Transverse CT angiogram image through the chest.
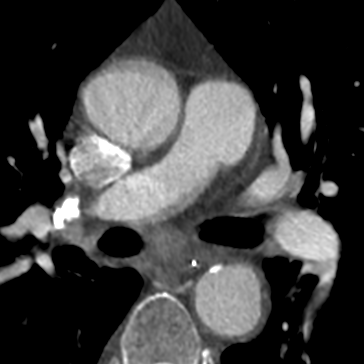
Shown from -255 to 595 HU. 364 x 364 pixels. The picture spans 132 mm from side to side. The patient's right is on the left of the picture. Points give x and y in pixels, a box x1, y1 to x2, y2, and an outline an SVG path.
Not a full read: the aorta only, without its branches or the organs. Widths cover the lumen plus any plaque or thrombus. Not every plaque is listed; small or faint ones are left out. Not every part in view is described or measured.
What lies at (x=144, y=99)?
Contrast-filled lumen of the proximal ascending aorta.
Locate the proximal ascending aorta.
x1=84 y1=65 x2=178 y2=147.
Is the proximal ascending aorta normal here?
No aneurysm, dissection or stenosis.
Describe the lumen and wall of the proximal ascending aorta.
Contrast-filled lumen: near 330 HU.
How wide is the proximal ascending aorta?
Diameter about 33 mm.
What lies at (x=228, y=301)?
Contrast-filled lumen of the descending thoracic aorta.
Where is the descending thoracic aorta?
x1=192 y1=265 x2=267 y2=340.
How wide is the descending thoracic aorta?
28 x 28 mm.
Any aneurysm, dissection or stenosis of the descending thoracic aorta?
No aneurysm, dissection or stenosis.
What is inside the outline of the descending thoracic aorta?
Contrast-filled lumen: outline M237 265L249 269L258 283L259 316L245 332L227 334L213 329L198 314L196 286L206 273H217L221 266Z. Non-calcified wall material: outline M202 323L229 338L221 340L211 336L200 327Z, on the right posterior side; (x=263, y=302), on the left side. Calcified plaque: (x=214, y=269), on the right anterior side.